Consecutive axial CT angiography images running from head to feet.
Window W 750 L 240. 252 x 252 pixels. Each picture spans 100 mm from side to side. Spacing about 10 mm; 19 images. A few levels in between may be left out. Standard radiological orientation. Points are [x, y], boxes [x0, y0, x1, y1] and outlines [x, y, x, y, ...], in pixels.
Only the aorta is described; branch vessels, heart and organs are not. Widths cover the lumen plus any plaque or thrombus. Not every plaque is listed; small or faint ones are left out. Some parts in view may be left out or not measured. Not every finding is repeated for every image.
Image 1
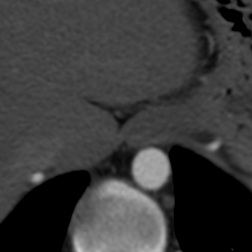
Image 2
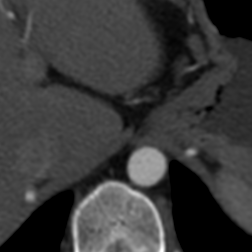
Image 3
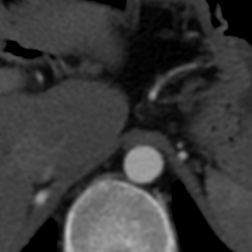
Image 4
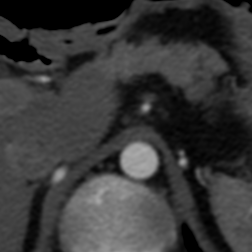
Image 3. Aorta [127, 147, 160, 180]: single lumen, without aneurysm or stenosis, 14 x 13 mm.
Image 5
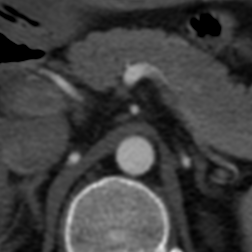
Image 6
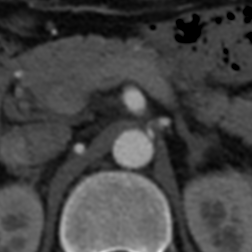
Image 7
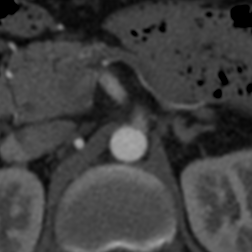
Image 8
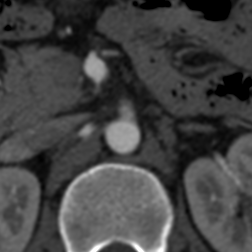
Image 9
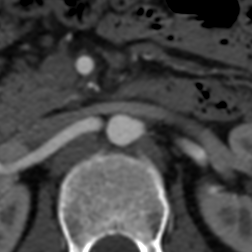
Image 8. Abdominal aorta [108, 123, 138, 151]: single lumen, without aneurysm or stenosis, measuring 12 by 12 mm.
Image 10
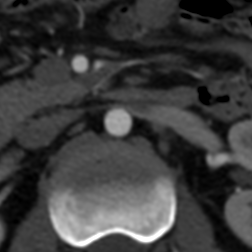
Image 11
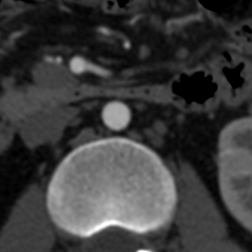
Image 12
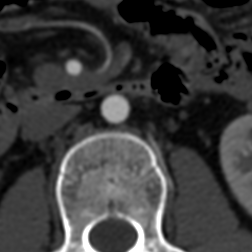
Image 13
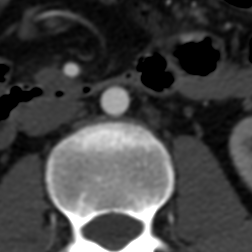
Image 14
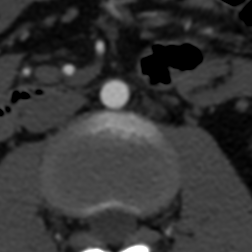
Image 14. Abdominal aorta [103, 83, 126, 106]: not aneurysmal, dissected or narrowed, 10 x 10 mm.
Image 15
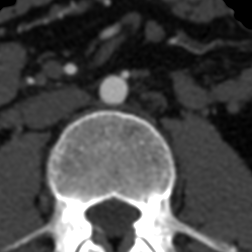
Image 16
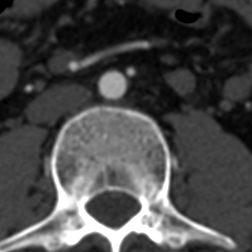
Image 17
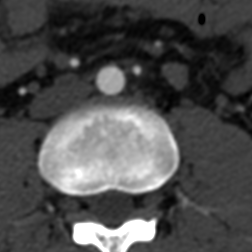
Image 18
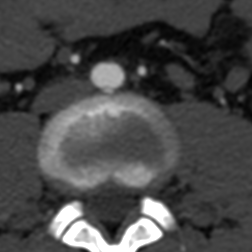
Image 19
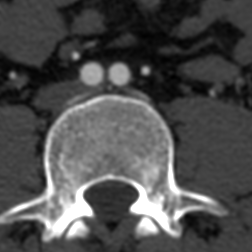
Image 19. Right iliac artery [83, 64, 101, 84]: no aneurysm, dissection or stenosis, about 8 mm wide, cut at a slant. Left iliac artery [110, 64, 126, 82]: no aneurysm, dissection or stenosis, about 7 mm wide, cut at a slant.
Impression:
No aneurysm, dissection or stenosis on these images.